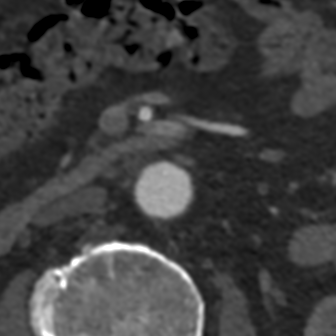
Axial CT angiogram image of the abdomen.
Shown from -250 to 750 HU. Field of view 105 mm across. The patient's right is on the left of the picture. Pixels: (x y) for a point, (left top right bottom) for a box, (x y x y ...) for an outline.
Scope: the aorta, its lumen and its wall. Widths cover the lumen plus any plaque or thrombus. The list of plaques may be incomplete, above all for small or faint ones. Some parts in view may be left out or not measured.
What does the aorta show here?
Abdominal aorta (135 162 190 217): not aneurysmal, dissected or narrowed, diameter about 17 mm. Lumen: near 390 HU.